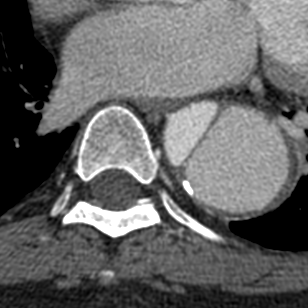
Axial CT angiogram image of the chest.
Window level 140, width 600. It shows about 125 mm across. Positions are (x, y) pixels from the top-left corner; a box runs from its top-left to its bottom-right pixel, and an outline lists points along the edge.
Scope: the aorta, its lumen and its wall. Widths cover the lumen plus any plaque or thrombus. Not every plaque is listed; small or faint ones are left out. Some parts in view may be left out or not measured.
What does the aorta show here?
Descending thoracic aorta (163, 100)-(289, 215): dissected and aneurysmal, 55 x 45 mm. True lumen: outline (203, 100) (214, 102) (218, 106) (216, 114) (183, 164) (173, 165) (164, 148) (166, 125) (173, 113) (189, 105) (194, 107), along the right anterior wall. False lumen: outline (239, 107) (256, 111) (269, 125) (279, 127) (284, 140) (282, 142) (287, 148) (285, 156) (289, 165) (284, 183) (260, 210) (229, 211) (207, 205) (196, 198) (184, 173) (192, 152) (207, 137) (210, 127) (221, 115), along the left posterior wall, about 220 HU. Non-calcified wall material: outline (181, 165) (185, 167) (183, 173) (186, 177) (179, 183) (171, 167), on the right side; (221, 105), on the anterior side; (269, 117), on the left anterior side. Wall calcification: (186, 185), along the right posterior wall.